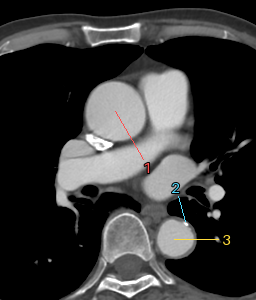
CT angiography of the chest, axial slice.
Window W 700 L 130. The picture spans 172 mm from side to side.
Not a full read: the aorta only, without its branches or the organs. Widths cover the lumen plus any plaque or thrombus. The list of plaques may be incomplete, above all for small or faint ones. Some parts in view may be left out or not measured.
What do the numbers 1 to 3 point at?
1. Lumen of the ascending aorta.
2. Calcified plaque in the descending thoracic aorta.
3. Lumen of the descending thoracic aorta.
Mild dilatation of the ascending aorta. Atherosclerosis, with aortic wall calcification.